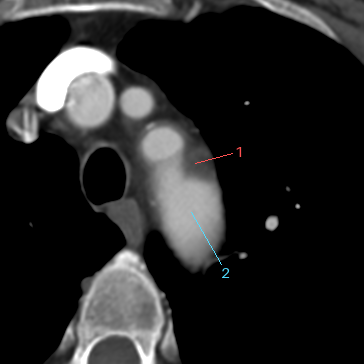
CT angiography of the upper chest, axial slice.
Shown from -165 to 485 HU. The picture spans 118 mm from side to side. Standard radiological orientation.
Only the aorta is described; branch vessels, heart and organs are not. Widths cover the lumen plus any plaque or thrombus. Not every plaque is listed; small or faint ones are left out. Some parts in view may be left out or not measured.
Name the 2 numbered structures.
1. Non-calcified plaque or thrombus in the aortic arch.
2. Patent lumen of the aortic arch.
No aneurysm, dissection or stenosis here. Atherosclerosis, with non-calcified plaque or thrombus.